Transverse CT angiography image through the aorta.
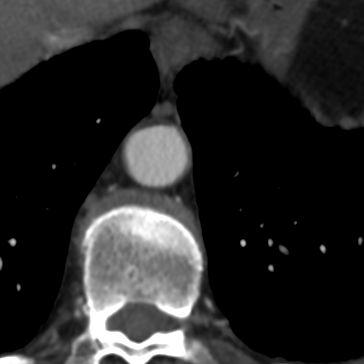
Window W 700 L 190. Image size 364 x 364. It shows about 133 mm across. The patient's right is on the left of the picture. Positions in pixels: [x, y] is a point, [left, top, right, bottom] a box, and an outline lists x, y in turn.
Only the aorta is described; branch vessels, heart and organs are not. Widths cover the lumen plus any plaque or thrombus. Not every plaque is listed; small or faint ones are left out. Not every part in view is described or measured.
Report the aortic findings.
Aorta [127, 126, 186, 185]: no aneurysm, dissection or stenosis, measuring 22 by 22 mm. Contrast-filled lumen: about 290 HU.